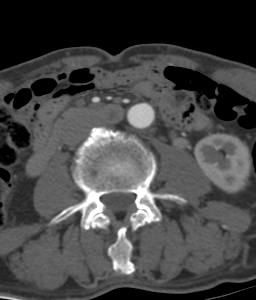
Axial CT angiogram image of the abdomen.
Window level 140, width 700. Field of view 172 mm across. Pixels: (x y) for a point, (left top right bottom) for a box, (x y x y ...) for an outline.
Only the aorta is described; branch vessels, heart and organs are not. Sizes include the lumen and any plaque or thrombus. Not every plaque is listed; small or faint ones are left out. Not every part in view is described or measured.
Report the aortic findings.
[{"segment": "abdominal aorta", "location": "(128 104 153 126)", "finding": "not aneurysmal, dissected or narrowed", "size": "18 x 15 mm"}]